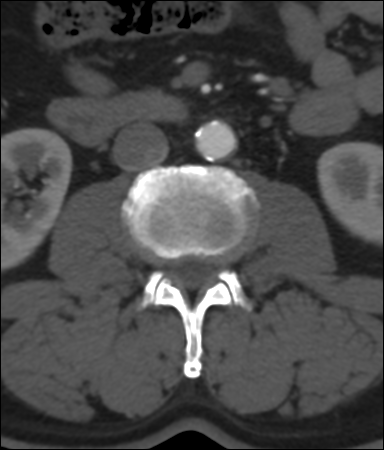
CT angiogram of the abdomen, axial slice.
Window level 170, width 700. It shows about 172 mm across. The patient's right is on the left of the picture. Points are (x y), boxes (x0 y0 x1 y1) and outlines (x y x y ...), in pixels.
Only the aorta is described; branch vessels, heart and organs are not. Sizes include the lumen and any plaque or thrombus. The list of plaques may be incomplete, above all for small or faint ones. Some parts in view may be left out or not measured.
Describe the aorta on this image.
Abdominal aorta: (195 122 236 159)
- finding: not aneurysmal, dissected or narrowed
- size: measuring 19 by 16 mm
- patent lumen: (215 142)
- wall calcification: (198 134), on the right anterior side; (209 158), on the posterior side; (214 123), along the anterior wall